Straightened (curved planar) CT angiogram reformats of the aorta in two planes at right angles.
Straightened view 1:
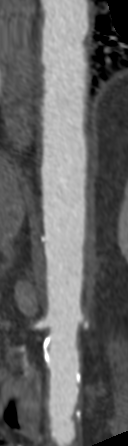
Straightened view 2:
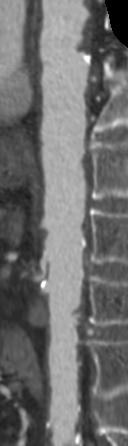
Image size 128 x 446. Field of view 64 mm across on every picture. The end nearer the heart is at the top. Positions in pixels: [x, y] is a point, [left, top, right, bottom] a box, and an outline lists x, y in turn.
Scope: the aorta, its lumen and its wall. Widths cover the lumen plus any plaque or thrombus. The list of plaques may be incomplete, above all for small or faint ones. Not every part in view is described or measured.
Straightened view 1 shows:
Aorta from the descending thoracic part to the abdominal part: outline [41, 0, 91, 0, 80, 294, 87, 323, 77, 335, 82, 445, 46, 445]
- finding: not aneurysmal, dissected or narrowed
- size: greatest width here about 24 mm
- non-calcified wall material: [78, 405]; outline [74, 416, 80, 420, 82, 426, 78, 443, 80, 445, 70, 445, 75, 438, 75, 425, 72, 419]; [86, 43]
- wall calcification: [46, 342]; [78, 377]
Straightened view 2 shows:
Aorta from the descending thoracic part to the abdominal part: outline [41, 0, 90, 0, 86, 22, 94, 35, 85, 144, 90, 176, 81, 225, 88, 227, 80, 291, 85, 321, 76, 373, 82, 445, 45, 444, 50, 328, 40, 262, 47, 231, 36, 119, 41, 84, 32, 84, 42, 71, 40, 48, 32, 43, 41, 31]
- finding: not aneurysmal, dissected or narrowed
- size: greatest width here about 26 mm
- non-calcified wall material: [82, 318]; [86, 44]
- wall calcification: [77, 440]; [83, 243]; [87, 58]
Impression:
No aneurysm, dissection or stenosis here. Atherosclerosis, with calcified plaque and non-calcified plaque or thrombus.